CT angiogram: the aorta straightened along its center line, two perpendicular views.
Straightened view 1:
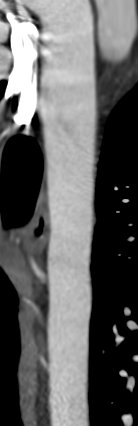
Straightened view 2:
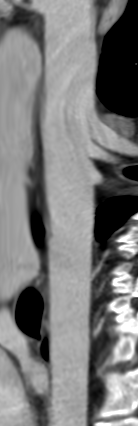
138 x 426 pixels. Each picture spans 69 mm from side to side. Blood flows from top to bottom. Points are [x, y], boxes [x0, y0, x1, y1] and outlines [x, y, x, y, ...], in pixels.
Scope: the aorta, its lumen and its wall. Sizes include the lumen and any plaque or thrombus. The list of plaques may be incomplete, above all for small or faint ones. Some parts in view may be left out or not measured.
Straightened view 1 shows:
Aorta from the ascending part to the descending thoracic part [32, 0, 95, 425]: normal, greatest width here about 27 mm.
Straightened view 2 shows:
Aorta from the ascending part to the descending thoracic part outline [34, 0, 91, 0, 89, 13, 94, 16, 95, 47, 93, 107, 99, 120, 115, 132, 106, 151, 108, 156, 90, 159, 101, 179, 92, 185, 91, 199, 85, 425, 50, 425, 53, 376, 49, 243, 52, 227, 46, 198, 42, 131, 46, 19, 33, 6]: no aneurysm, dissection or stenosis, greatest width here about 30 mm.
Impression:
No aneurysm, dissection or stenosis here.